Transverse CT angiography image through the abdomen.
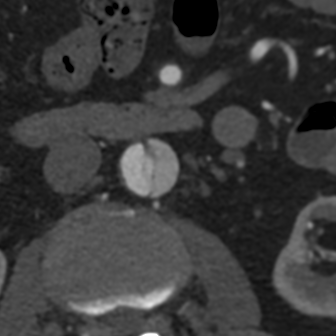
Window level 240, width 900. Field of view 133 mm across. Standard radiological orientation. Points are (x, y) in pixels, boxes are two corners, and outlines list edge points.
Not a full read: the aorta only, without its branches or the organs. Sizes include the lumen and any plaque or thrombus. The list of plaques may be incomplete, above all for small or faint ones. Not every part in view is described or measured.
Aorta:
Abdominal aorta outline (146, 141) (163, 143) (176, 161) (175, 179) (159, 194) (138, 194) (127, 184) (121, 170) (125, 151) (130, 146): dissected, with a true and a false lumen, about 22 mm across. True lumen: outline (137, 143) (143, 145) (144, 153) (149, 156) (153, 190) (148, 194) (134, 191) (121, 170) (125, 151), on the right side. False lumen: outline (151, 141) (166, 145) (176, 161) (175, 179) (159, 194) (154, 194) (152, 187) (150, 159) (154, 160) (157, 155), on the left side, near 250 HU.
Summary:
Dissection of the abdominal aorta.